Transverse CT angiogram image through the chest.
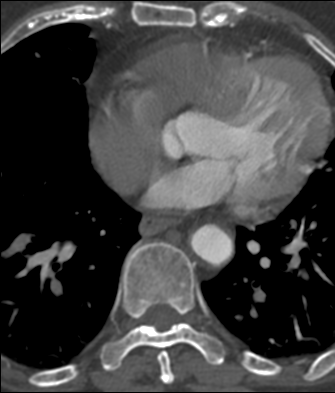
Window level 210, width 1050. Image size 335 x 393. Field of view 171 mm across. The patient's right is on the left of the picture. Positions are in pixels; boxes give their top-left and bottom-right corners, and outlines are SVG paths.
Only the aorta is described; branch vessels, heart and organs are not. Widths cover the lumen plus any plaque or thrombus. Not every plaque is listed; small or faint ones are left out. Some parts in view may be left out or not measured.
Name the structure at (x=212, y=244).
Patent lumen of the descending thoracic aorta.
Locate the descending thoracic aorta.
x1=191 y1=225 x2=231 y2=264.
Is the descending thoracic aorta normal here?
Single lumen, without aneurysm or stenosis.
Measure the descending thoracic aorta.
Measuring 22 by 18 mm.
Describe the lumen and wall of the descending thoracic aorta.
Patent lumen: about 440 HU.